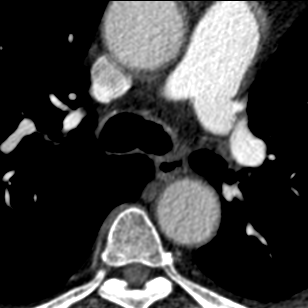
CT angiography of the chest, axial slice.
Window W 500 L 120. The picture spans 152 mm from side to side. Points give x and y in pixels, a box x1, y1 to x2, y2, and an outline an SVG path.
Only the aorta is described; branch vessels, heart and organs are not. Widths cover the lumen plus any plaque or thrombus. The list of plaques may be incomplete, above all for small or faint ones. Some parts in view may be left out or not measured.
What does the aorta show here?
Ascending aorta x1=105 y1=1 x2=182 y2=68: slightly wide (borderline), with no dissection or stenosis, partly outside the picture.
Descending aorta x1=158 y1=181 x2=218 y2=242: mild dilatation, measuring 31 by 30 mm.